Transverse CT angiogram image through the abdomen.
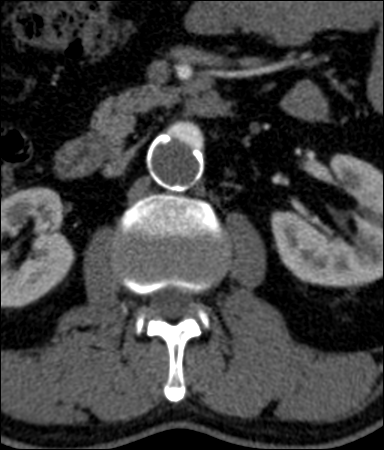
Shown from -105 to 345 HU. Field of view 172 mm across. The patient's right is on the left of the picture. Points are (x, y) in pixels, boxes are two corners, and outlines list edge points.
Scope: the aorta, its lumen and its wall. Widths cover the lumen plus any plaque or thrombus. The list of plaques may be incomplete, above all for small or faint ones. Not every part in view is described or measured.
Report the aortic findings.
Abdominal aorta outline (179, 123) (188, 123) (198, 130) (203, 171) (187, 189) (166, 189) (152, 178) (147, 168) (147, 152) (150, 144) (159, 135): dissected segment, 30 x 25 mm. True lumen: (187, 133), on the left anterior side. Non-calcified wall material: outline (173, 137) (190, 145) (189, 151) (198, 163) (195, 176) (183, 185) (168, 185) (156, 176) (152, 167) (152, 154) (156, 146) (162, 140) (171, 143), about 40 HU. Calcified plaque: (166, 138), along the right anterior wall; (198, 155), along the left wall.